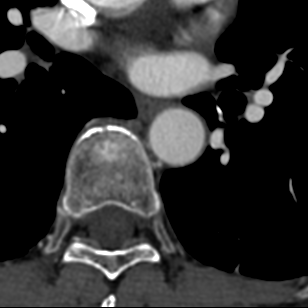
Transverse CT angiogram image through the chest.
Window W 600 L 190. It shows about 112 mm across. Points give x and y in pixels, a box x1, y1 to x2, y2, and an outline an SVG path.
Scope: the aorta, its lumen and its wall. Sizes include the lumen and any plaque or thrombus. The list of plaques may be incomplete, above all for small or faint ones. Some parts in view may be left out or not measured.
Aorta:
Descending thoracic aorta x1=148 y1=105 x2=204 y2=165: not aneurysmal, dissected or narrowed, about 21 mm across.
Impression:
No aneurysm, dissection or stenosis here.